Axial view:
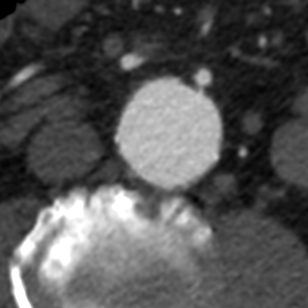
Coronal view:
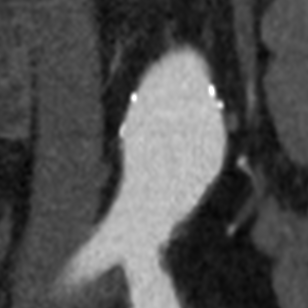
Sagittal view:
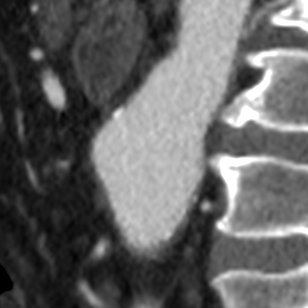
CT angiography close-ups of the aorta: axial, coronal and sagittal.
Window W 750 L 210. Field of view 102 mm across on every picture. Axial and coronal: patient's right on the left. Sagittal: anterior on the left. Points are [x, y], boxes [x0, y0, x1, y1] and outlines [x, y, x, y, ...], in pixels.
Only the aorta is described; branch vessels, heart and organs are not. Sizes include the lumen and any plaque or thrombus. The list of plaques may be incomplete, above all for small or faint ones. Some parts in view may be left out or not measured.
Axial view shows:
[{"segment": "abdominal aorta", "location": "outline [165, 77, 176, 77, 187, 87, 200, 87, 212, 101, 220, 119, 218, 161, 188, 185, 161, 187, 147, 181, 130, 166, 114, 142, 122, 112, 132, 96, 147, 81]", "finding": "aneurysm", "size": "36 x 35 mm"}]
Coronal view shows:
[{"segment": "abdominal aorta", "location": "outline [178, 51, 192, 51, 201, 58, 225, 105, 221, 112, 225, 151, 205, 187, 211, 192, 201, 194, 166, 242, 92, 235, 123, 185, 125, 150, 119, 127, 131, 106, 129, 97, 151, 66]", "finding": "aneurysm", "size": "greatest width here about 34 mm", "wall calcification": "[134, 97]; [211, 90]"}]
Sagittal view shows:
[{"segment": "abdominal aorta", "location": "outline [182, 0, 254, 0, 245, 23, 247, 40, 241, 42, 246, 50, 234, 55, 229, 47, 184, 21, 180, 14]", "finding": "not aneurysmal, dissected or narrowed", "size": "cut off-center by this plane"},
{"segment": "abdominal aorta", "location": "outline [181, 18, 238, 56, 240, 73, 226, 87, 205, 128, 203, 171, 188, 212, 167, 243, 138, 249, 117, 223, 90, 159, 93, 139, 111, 113, 126, 103, 130, 93, 138, 93, 154, 67, 172, 54]", "finding": "aneurysm", "size": "up to about 35 mm wide on this picture", "wall calcification": "[117, 114]"}]
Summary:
Aneurysm of the abdominal aorta. Aortic wall calcification.